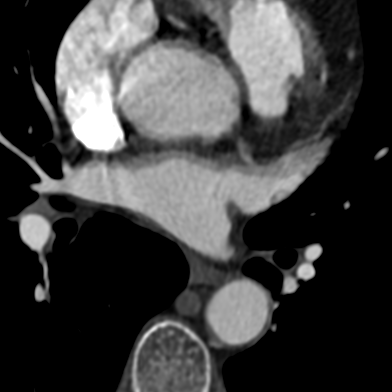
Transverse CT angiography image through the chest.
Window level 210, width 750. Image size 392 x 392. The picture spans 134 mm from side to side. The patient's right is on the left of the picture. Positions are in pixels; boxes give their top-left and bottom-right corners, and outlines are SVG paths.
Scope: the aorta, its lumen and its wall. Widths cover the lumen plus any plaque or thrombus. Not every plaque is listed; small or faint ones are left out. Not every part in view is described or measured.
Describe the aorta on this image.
Ascending aorta: x1=124 y1=45 x2=221 y2=137
- finding: single lumen, without aneurysm or stenosis
- size: about 34 mm across
Descending aorta: x1=208 y1=281 x2=266 y2=342
- finding: single lumen, without aneurysm or stenosis
- size: about 21 mm across